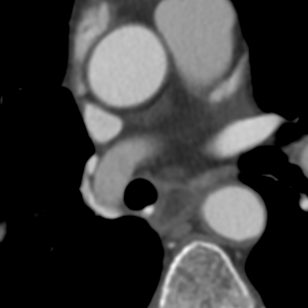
CT angiography of the chest, axial slice.
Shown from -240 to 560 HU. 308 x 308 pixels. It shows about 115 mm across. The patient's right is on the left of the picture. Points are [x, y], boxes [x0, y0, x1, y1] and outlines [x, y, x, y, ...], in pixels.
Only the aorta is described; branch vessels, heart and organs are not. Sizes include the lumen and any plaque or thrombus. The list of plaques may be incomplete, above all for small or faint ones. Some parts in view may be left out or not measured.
Aorta:
Ascending aorta outline [123, 27, 149, 30, 164, 51, 165, 67, 158, 87, 149, 96, 129, 105, 113, 105, 100, 98, 91, 87, 89, 63, 96, 47, 109, 34]: no aneurysm, dissection or stenosis, about 29 mm across. Patent lumen: near 350 HU.
Descending thoracic aorta outline [224, 187, 246, 189, 263, 209, 263, 227, 251, 242, 229, 243, 221, 240, 204, 218, 206, 198]: not aneurysmal, dissected or narrowed, about 22 mm across.
Conclusion:
No aneurysm, dissection or stenosis here.